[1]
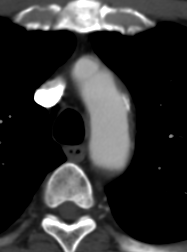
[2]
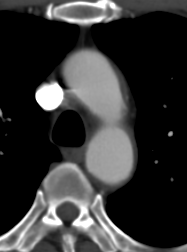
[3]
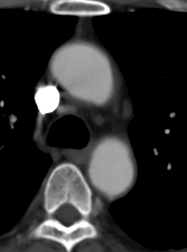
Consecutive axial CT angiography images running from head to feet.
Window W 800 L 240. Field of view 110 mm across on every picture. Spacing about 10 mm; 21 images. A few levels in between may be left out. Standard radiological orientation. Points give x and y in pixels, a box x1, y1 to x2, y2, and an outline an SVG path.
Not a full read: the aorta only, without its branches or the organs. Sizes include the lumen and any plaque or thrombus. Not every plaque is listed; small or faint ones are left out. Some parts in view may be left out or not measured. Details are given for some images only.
Image 1. Aortic arch x1=71 y1=55 x2=134 y2=176: not aneurysmal, dissected or narrowed, cut lengthwise, about 27 mm wide. Contrast-filled lumen: (x=108, y=127). Non-calcified wall material: (x=77, y=84); (x=108, y=172).
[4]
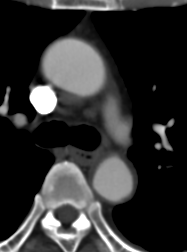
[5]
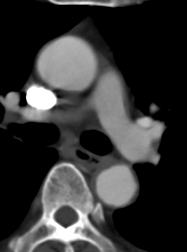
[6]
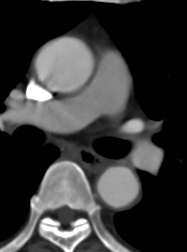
Image 4. Ascending aorta x1=44 y1=40 x2=103 y2=94: single lumen, without aneurysm or stenosis, about 30 mm wide, cut at a slant. Descending thoracic aorta x1=95 y1=159 x2=130 y2=199: single lumen, without aneurysm or stenosis, measuring 24 by 21 mm.
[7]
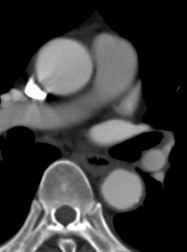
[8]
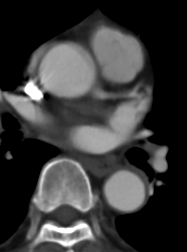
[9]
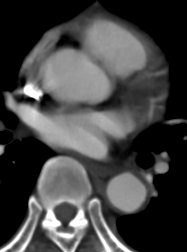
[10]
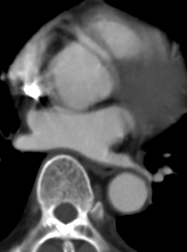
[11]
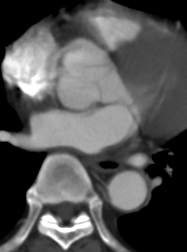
Image 7. Proximal ascending aorta x1=36 y1=40 x2=90 y2=92: not aneurysmal, dissected or narrowed, about 32 mm across. Descending thoracic aorta x1=99 y1=165 x2=145 y2=211: single lumen, without aneurysm or stenosis, measuring 29 by 26 mm. Contrast-filled lumen: (x=121, y=189). Non-calcified wall material: (x=106, y=174), on the right side; (x=143, y=192), on the left side.
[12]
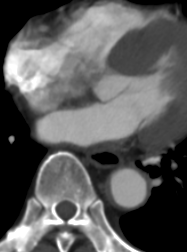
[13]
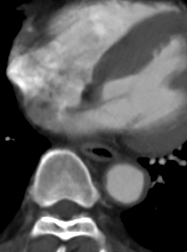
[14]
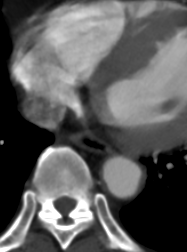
Image 14. Descending thoracic aorta x1=105 y1=159 x2=139 y2=195: single lumen, without aneurysm or stenosis, 22 x 20 mm.
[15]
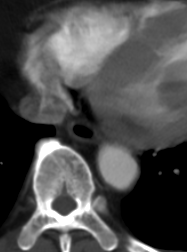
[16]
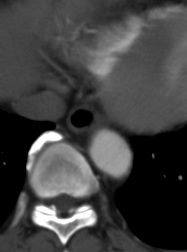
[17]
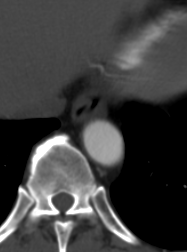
Image 16. Descending thoracic aorta x1=92 y1=132 x2=129 y2=175: not aneurysmal, dissected or narrowed, short axis about 19 mm (oblique cut).
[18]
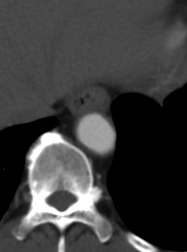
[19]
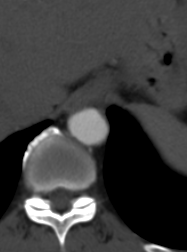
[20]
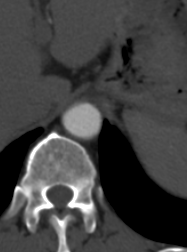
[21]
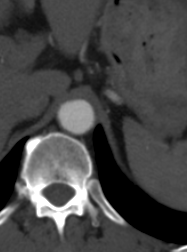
Image 18. Descending thoracic aorta x1=79 y1=115 x2=113 y2=151: not aneurysmal, dissected or narrowed, short axis about 18 mm (oblique cut).
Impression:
No aneurysm, dissection or stenosis on these images. Atherosclerosis, with non-calcified plaque or thrombus.